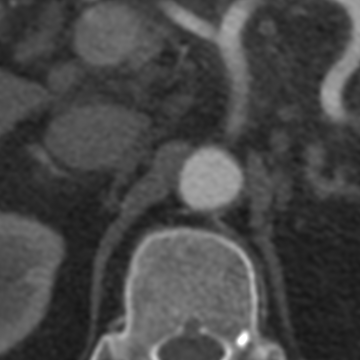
CT angiography of the aorta, axial slice.
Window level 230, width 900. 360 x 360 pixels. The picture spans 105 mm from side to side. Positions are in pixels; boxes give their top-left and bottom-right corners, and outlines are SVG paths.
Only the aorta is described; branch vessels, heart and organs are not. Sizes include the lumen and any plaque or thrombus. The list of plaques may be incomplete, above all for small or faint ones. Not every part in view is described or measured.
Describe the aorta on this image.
Aorta: outline M202 149L222 151L239 170V189L214 208H195L181 192L185 161Z
- finding: single lumen, without aneurysm or stenosis
- size: about 18 mm across
- lumen: near 330 HU